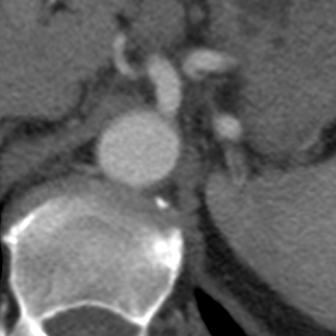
CT angiogram of the aorta, axial slice.
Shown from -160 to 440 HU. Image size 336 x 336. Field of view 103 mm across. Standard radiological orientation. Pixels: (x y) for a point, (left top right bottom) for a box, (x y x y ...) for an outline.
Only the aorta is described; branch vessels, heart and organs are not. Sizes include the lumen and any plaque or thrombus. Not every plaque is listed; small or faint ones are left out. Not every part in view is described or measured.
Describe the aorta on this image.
[{"segment": "aorta", "location": "(100 113 178 186)", "finding": "no aneurysm, dissection or stenosis", "size": "diameter about 24 mm"}]